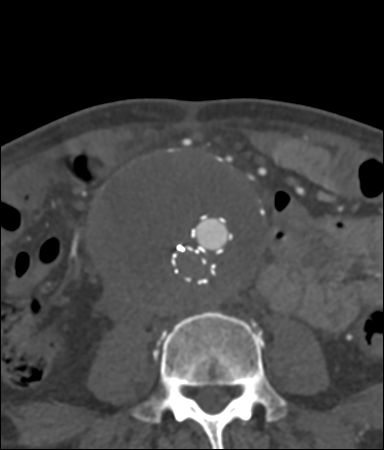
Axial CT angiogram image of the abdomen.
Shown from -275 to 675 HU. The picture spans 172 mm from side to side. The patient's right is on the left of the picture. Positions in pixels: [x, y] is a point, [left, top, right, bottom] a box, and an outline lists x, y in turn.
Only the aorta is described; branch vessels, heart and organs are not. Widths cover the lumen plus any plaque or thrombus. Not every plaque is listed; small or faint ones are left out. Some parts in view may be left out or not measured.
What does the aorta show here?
Abdominal aorta [90, 147, 267, 309]: aneurysmal, about 77 mm across. Lumen: outline [204, 218, 223, 222, 225, 232, 222, 237, 225, 242, 221, 246, 203, 248, 198, 242, 195, 228], on the left side, about 360 HU. Non-calcified wall material: [146, 205], nearly circumferential, near 30 HU.